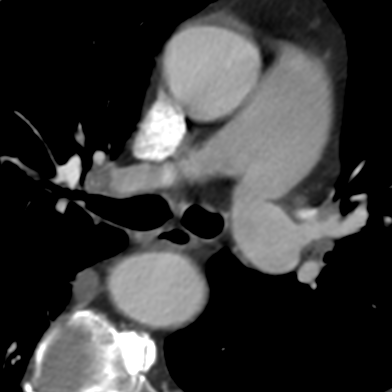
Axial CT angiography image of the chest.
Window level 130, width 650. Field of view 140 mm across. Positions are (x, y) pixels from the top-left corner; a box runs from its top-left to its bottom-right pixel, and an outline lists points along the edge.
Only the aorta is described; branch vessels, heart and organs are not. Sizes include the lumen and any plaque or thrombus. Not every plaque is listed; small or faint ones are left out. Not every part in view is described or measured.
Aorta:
Ascending aorta outline (188, 25) (226, 27) (254, 44) (258, 50) (258, 69) (251, 101) (247, 105) (239, 105) (230, 114) (201, 120) (169, 93) (163, 76) (165, 48): single lumen, without aneurysm or stenosis, about 34 mm across.
Descending thoracic aorta outline (150, 251) (174, 251) (184, 256) (204, 281) (204, 302) (179, 325) (151, 327) (140, 323) (115, 304) (109, 291) (109, 275) (119, 262) (134, 254): single lumen, without aneurysm or stenosis, about 27 mm wide, cut at a slant.
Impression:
No aneurysm, dissection or stenosis here.